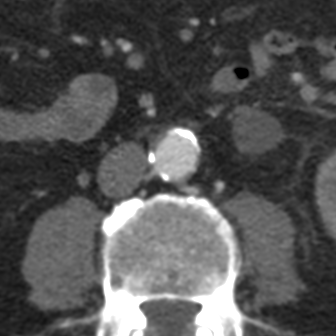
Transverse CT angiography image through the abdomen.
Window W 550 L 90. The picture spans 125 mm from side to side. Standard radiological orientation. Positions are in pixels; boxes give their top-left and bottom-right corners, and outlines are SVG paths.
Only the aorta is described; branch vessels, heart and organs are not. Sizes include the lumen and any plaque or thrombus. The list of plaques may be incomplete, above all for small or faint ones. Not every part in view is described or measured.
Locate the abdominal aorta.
x1=150 y1=127 x2=200 y2=180.
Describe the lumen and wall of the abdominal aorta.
Lumen: (x=176, y=156), near 210 HU. Calcified plaque: (x=151, y=157), along the right wall; (x=165, y=177), along the posterior wall; (x=187, y=134), on the left anterior side.
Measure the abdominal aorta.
Diameter about 19 mm.
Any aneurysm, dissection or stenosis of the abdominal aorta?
Single lumen, without aneurysm or stenosis.